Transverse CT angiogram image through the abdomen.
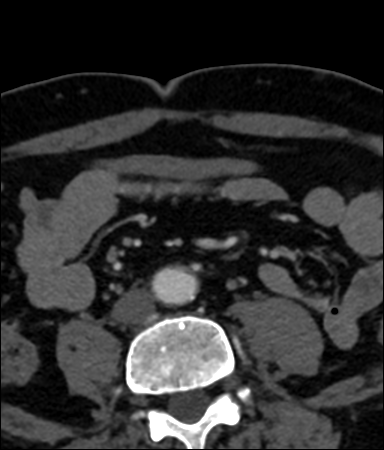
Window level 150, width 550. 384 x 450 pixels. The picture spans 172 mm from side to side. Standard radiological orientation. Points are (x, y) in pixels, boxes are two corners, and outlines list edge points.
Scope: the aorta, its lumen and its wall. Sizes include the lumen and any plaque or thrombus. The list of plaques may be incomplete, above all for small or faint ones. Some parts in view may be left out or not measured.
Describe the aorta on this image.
Abdominal aorta: outline (175, 263) (188, 264) (197, 275) (197, 290) (191, 299) (174, 302) (162, 299) (156, 293) (156, 278) (170, 264)
- finding: no aneurysm, dissection or stenosis
- size: diameter about 19 mm
- lumen: outline (165, 270) (174, 270) (191, 276) (194, 279) (192, 294) (180, 302) (162, 299) (155, 290) (155, 280)
- non-calcified plaque or thrombus: (185, 268), along the left anterior wall